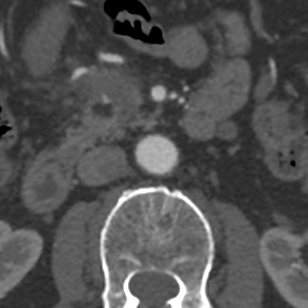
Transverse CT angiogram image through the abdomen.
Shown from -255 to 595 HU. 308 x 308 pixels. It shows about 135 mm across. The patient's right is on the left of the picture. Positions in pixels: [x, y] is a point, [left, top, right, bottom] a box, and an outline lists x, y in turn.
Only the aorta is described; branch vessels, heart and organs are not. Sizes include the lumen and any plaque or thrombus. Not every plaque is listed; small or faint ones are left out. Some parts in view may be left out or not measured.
Aorta:
Abdominal aorta [137, 137, 176, 171]: no aneurysm, dissection or stenosis, measuring 18 by 15 mm.
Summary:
No aneurysm, dissection or stenosis here.